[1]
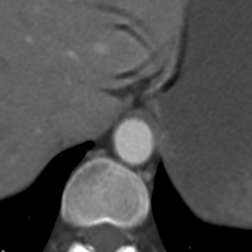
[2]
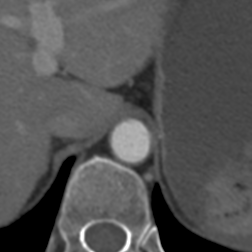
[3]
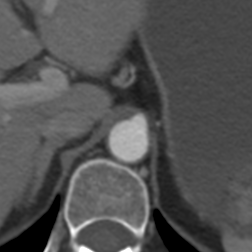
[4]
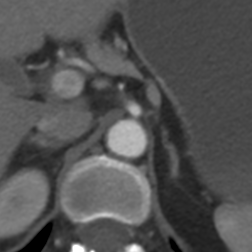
Axial CT angiogram series of the aorta from top to bottom.
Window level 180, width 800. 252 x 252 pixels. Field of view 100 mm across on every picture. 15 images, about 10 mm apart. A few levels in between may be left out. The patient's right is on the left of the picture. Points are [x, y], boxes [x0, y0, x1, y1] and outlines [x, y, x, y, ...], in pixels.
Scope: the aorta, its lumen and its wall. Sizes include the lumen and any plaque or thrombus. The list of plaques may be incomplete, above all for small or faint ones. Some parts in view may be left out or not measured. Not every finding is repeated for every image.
Image 3. Aorta outline [134, 115, 141, 115, 146, 120, 148, 146, 137, 160, 119, 160, 110, 149, 108, 136, 118, 122]: unremarkable, measuring 19 by 16 mm.
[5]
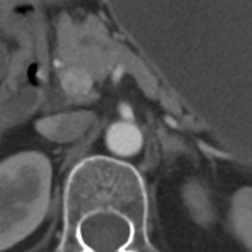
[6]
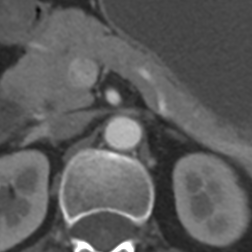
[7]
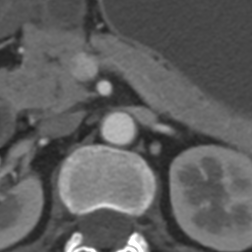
Image 6. Abdominal aorta outline [113, 117, 128, 117, 139, 125, 141, 136, 132, 148, 114, 148, 105, 139, 105, 127]: normal, diameter about 14 mm.
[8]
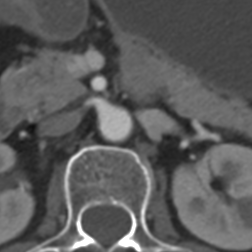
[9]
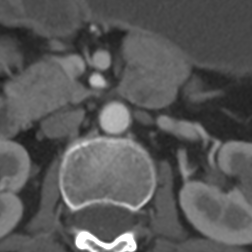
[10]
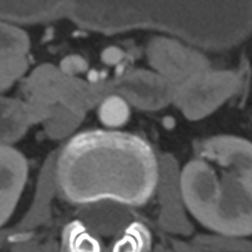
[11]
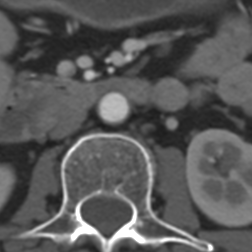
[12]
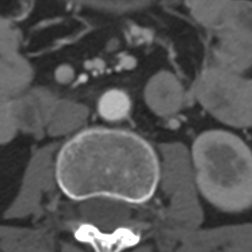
Image 9. Abdominal aorta outline [109, 103, 120, 103, 129, 113, 128, 125, 120, 133, 107, 133, 100, 124, 100, 113]: unremarkable, about 12 mm across.
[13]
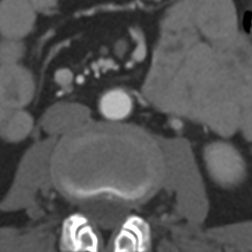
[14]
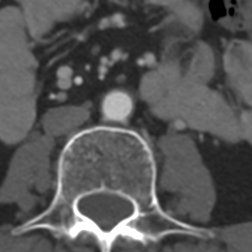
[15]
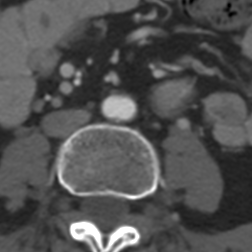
Image 13. Abdominal aorta outline [112, 90, 124, 91, 131, 98, 131, 109, 119, 119, 110, 119, 100, 111, 102, 96]: normal, 13 x 12 mm.
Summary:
Normal aorta on these images.